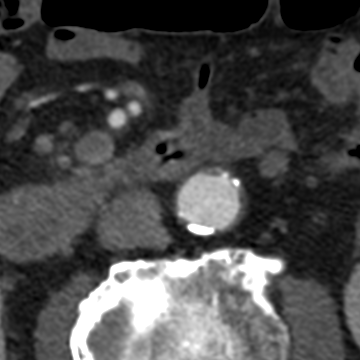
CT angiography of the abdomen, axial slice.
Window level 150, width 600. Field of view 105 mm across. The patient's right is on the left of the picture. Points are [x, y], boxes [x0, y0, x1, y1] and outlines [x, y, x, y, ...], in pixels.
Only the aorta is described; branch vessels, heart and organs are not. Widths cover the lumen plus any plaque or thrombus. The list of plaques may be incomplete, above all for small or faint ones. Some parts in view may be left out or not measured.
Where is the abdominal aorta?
[176, 167, 244, 235].
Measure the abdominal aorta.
Measuring 21 by 19 mm.
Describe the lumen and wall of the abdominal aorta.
Patent lumen: outline [197, 172, 226, 173, 228, 182, 238, 190, 239, 208, 222, 229, 184, 222, 178, 212, 178, 191], about 290 HU. Wall calcification: [197, 229], along the right posterior wall; [236, 182], on the left anterior side.
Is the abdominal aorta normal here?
No aneurysm, dissection or stenosis.